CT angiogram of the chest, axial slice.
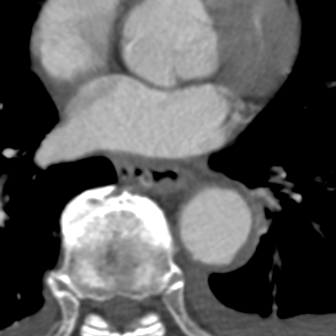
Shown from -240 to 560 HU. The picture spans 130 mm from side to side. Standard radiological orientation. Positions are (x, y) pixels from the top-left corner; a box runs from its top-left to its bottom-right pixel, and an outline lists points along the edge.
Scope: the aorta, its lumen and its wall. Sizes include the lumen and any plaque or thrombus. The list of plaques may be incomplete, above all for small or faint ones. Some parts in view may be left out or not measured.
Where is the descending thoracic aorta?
(179, 185)-(258, 266).
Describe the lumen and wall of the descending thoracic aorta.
Contrast-filled lumen: near 320 HU. Non-calcified plaque or thrombus: outline (253, 211) (258, 217) (258, 239) (254, 248) (234, 264) (234, 255) (252, 229), on the left posterior side, about 70 HU.
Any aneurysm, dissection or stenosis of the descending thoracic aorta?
Mild dilatation; no dissection or stenosis.
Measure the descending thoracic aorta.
Diameter about 32 mm.